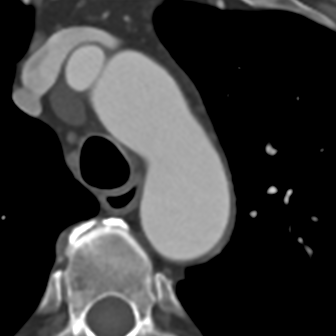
Transverse CT angiogram image through the upper chest.
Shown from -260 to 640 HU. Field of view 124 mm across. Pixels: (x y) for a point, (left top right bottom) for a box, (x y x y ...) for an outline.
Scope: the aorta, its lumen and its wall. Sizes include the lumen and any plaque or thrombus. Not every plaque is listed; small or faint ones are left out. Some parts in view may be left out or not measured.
Aorta:
Aortic arch outline (120 53 140 54 172 79 221 164 228 193 226 224 221 236 194 257 168 257 147 236 142 200 149 160 122 142 95 108 86 73 97 60 109 62): no aneurysm, dissection or stenosis, seen along its length, about 31 mm in width. Lumen: near 340 HU.
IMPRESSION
No aneurysm, dissection or stenosis here.